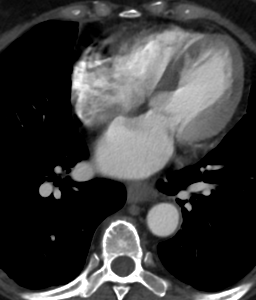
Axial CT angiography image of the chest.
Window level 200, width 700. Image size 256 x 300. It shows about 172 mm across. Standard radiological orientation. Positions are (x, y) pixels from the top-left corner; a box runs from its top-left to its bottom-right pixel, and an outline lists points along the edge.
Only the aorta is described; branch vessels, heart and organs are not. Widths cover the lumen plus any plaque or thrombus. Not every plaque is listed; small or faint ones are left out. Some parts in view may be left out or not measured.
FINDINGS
Descending aorta (147, 204)-(178, 235): single lumen, without aneurysm or stenosis, diameter about 22 mm.
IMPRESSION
No aneurysm, dissection or stenosis here.